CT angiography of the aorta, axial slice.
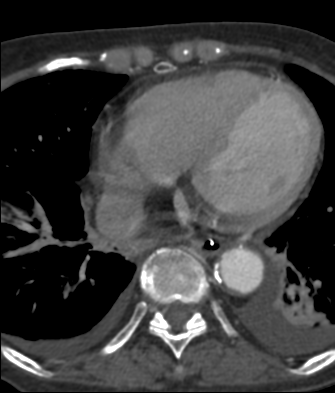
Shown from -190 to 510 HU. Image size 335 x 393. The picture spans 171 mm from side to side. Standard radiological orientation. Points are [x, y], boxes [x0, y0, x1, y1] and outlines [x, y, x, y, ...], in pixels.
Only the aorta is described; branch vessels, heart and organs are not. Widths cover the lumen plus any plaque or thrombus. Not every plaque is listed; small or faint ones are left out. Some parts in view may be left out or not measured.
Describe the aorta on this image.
[{"segment": "aorta", "location": "[214, 244, 262, 296]", "finding": "no aneurysm, dissection or stenosis", "size": "diameter about 27 mm", "patent lumen": "outline [240, 245, 256, 254, 262, 263, 260, 282, 252, 290, 245, 292, 229, 287, 219, 273, 221, 268, 219, 263, 223, 258, 221, 256]", "non-calcified wall material": "[229, 248], along the right anterior wall; outline [225, 285, 242, 293, 248, 292, 249, 295, 230, 296, 220, 288], on the posterior side", "calcified plaque": "[217, 277], along the right wall"}]